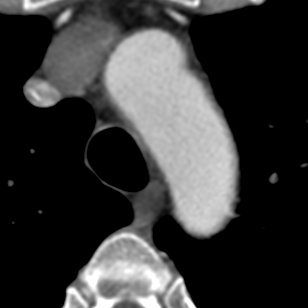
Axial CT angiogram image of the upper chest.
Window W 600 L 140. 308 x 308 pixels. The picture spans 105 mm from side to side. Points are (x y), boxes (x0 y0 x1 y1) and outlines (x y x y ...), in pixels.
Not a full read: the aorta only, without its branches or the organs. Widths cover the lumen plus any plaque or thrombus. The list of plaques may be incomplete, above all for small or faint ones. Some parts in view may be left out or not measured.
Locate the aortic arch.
Outline (145 29 160 29 181 44 187 70 202 82 206 95 230 134 236 156 232 212 213 233 192 233 184 227 176 215 170 185 162 169 144 141 135 134 133 124 107 93 103 73 109 55 125 37).
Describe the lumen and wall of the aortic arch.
Lumen: about 290 HU.
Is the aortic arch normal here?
Single lumen, without aneurysm or stenosis.
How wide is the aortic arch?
Cut lengthwise, about 28 mm wide.